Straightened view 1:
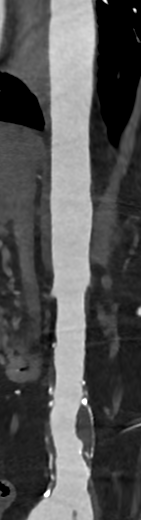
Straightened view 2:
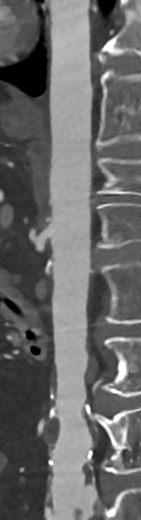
CT angiography: the aorta straightened along its center line, two perpendicular views.
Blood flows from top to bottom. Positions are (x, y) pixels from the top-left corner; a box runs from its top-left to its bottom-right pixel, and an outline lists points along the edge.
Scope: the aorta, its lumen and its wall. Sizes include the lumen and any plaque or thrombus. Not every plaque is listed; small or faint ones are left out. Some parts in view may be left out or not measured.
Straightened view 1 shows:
Aorta from the descending thoracic part to the abdominal part (49, 0)-(94, 372): no aneurysm, dissection or stenosis.
Abdominal aorta (45, 373)-(94, 457): narrowed lumen (stenosis). Patent lumen: outline (57, 373) (82, 374) (82, 379) (78, 382) (81, 386) (81, 393) (77, 399) (78, 406) (73, 423) (74, 434) (82, 444) (81, 448) (77, 449) (78, 457) (56, 453) (50, 417) (54, 405) (53, 393), about 500 HU. Non-calcified wall material: (50, 448); outline (79, 408) (83, 408) (87, 415) (89, 435) (93, 437) (89, 440) (87, 447) (84, 447) (83, 442) (76, 436) (79, 433) (75, 428). Calcified plaque: (51, 403); (79, 451); (84, 401).
Abdominal aorta (31, 454)-(98, 519): not aneurysmal, dissected or narrowed. Patent lumen: (70, 489). Calcified plaque: (47, 493); (85, 468).
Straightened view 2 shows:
Aorta from the descending thoracic part to the abdominal part (47, 0)-(91, 373): single lumen, without aneurysm or stenosis.
Abdominal aorta (43, 372)-(100, 457): narrowed lumen (stenosis). Patent lumen: (74, 437). Non-calcified wall material: (52, 430); (97, 436). Calcified plaque: (52, 412); (88, 408); (90, 453).
Abdominal aorta (43, 456)-(96, 519): single lumen, without aneurysm or stenosis. Calcified plaque: (88, 456).
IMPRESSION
Stenosis of the abdominal aorta. Aortic wall calcification.